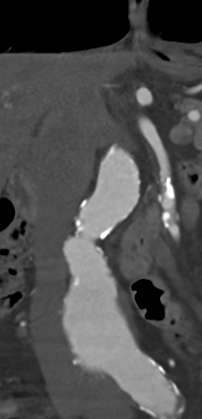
Coronal CT angiogram reformat of the abdominal aorta.
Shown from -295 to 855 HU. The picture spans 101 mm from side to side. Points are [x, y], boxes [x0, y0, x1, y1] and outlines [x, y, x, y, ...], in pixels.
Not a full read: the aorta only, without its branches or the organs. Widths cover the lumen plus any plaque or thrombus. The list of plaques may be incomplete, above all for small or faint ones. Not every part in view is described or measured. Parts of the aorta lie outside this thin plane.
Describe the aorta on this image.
Abdominal aorta: outline [113, 146, 122, 148, 134, 157, 139, 169, 138, 178, 141, 182, 139, 185, 141, 194, 138, 201, 133, 210, 120, 221, 81, 222, 83, 227, 76, 227, 75, 216, 79, 213, 80, 202, 88, 199, 94, 192, 100, 162]
- finding: no aneurysm, dissection or stenosis
- size: greatest width here about 22 mm
- calcified plaque: [78, 223]; [83, 203]; [111, 151]
Abdominal aorta: outline [103, 221, 119, 221, 94, 245, 102, 251, 130, 312, 129, 331, 138, 348, 174, 385, 118, 385, 111, 376, 94, 378, 96, 371, 71, 364, 76, 355, 57, 311, 64, 308, 59, 298, 67, 295, 68, 277, 72, 276, 61, 248, 76, 228, 84, 227, 81, 223]
- finding: aneurysmal dilatation
- size: only partly in this plane
- non-calcified plaque or thrombus: [121, 303], near 50 HU
- calcified plaque: [76, 283]; [80, 228]; [103, 235]; [160, 368]